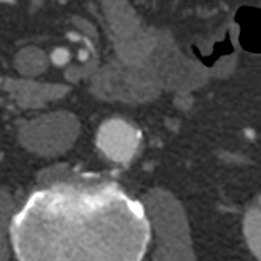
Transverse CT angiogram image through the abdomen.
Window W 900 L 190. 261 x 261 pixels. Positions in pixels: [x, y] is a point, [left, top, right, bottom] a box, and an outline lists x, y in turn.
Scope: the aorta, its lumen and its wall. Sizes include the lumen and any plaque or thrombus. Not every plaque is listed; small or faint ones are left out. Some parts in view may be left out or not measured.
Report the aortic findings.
Abdominal aorta: [96, 118, 143, 165]
- finding: not aneurysmal, dissected or narrowed
- patent lumen: outline [110, 120, 122, 120, 136, 132, 136, 146, 125, 162, 115, 161, 98, 146, 100, 128], about 330 HU
- non-calcified plaque or thrombus: [140, 145], on the left side, about 90 HU
- calcified plaque: [138, 134], on the left side